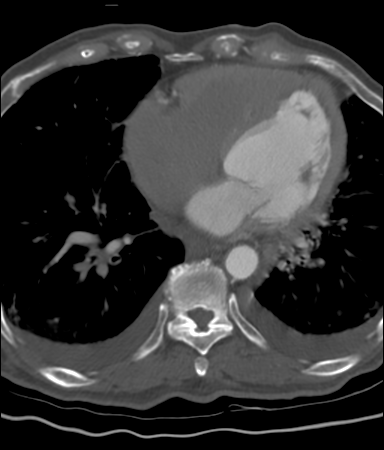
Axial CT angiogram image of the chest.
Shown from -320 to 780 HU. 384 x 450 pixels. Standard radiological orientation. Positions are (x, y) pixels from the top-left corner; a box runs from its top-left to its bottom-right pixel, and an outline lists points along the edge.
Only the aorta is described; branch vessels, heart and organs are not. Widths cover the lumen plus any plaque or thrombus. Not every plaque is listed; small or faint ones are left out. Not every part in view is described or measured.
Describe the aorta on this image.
Descending aorta: outline (238, 245) (247, 245) (255, 249) (258, 256) (255, 271) (242, 279) (234, 279) (225, 267) (227, 253)
- finding: no aneurysm, dissection or stenosis